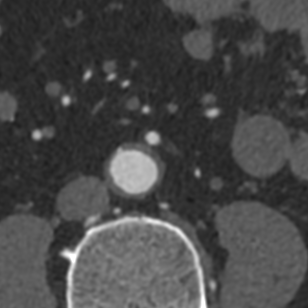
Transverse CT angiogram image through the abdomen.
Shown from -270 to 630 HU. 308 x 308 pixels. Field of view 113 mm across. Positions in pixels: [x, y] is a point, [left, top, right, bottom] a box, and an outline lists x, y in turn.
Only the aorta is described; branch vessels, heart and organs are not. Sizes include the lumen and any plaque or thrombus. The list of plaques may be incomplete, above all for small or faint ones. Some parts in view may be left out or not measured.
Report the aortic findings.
Abdominal aorta [106, 144, 162, 196]: not aneurysmal, dissected or narrowed, 22 x 19 mm. Patent lumen: outline [126, 151, 137, 151, 138, 155, 149, 157, 155, 165, 155, 179, 143, 191, 125, 191, 114, 180, 110, 170, 112, 161, 118, 153, 124, 155], near 380 HU. Non-calcified plaque or thrombus: outline [107, 170, 113, 180, 130, 193, 129, 196, 117, 194, 108, 185], along the right posterior wall; outline [129, 144, 147, 144, 160, 155, 162, 177, 159, 182, 155, 180, 157, 170, 152, 159, 139, 150, 127, 150], on the left anterior side.